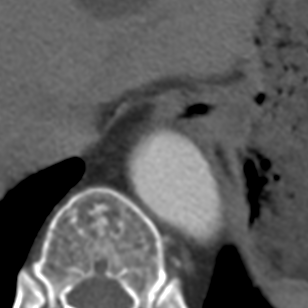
CT angiogram of the aorta, axial slice.
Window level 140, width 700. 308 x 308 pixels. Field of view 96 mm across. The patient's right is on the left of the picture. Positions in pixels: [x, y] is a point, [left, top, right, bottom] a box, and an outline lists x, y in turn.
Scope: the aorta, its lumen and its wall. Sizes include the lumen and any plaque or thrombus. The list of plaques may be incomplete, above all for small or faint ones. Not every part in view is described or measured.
Aorta:
Aorta [134, 135, 217, 233]: single lumen, without aneurysm or stenosis, about 22 mm wide, cut at a slant.
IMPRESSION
No aneurysm, dissection or stenosis here.